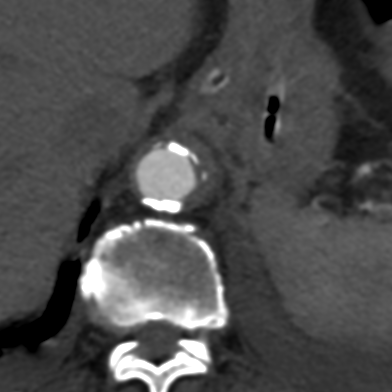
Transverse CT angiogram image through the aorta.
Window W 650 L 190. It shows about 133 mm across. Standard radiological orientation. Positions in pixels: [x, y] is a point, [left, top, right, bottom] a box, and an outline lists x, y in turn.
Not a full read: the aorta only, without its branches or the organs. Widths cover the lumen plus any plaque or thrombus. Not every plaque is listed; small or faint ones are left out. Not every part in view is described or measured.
Aorta:
Aorta [132, 135, 214, 213]: thickened wall, lumen only mildly narrowed, measuring 28 by 26 mm. Contrast-filled lumen: [165, 175], taking 45% of the vessel's area, about 300 HU. Non-calcified wall material: [136, 160], on the right anterior side; outline [207, 178, 212, 179, 210, 189, 192, 205, 186, 205, 183, 197, 196, 182, 204, 182], on the left posterior side; outline [178, 137, 194, 139, 210, 155, 214, 175, 207, 175, 205, 169, 193, 173, 193, 167, 201, 163, 194, 152, 195, 147, 180, 144], along the left anterior wall. Wall calcification: [156, 204], along the posterior wall; [175, 147], along the anterior wall.
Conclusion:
Wall thickening (plaque or thrombus) of the aorta. Aortic wall calcification.